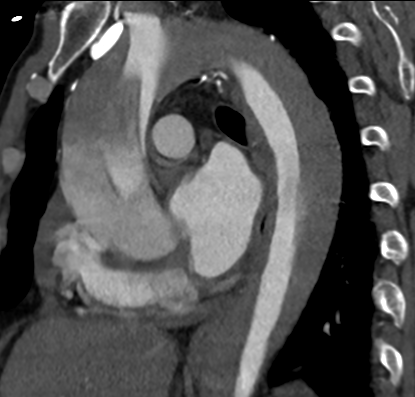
CT angiography, oblique sagittal view along the aortic arch.
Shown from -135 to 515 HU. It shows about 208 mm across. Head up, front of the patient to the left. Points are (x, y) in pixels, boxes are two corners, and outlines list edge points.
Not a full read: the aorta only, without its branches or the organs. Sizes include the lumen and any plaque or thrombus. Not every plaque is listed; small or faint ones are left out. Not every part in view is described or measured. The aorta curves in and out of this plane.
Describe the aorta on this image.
Aorta from the ascending part to the descending thoracic part (62, 16)-(341, 396): dissected, with a true and a false lumen, up to about 38 mm wide on this picture. True lumen: outline (150, 18) (159, 20) (163, 33) (163, 60) (160, 62) (157, 88) (147, 119) (144, 143) (141, 144) (138, 124) (141, 78) (139, 74) (127, 71) (125, 64) (131, 41) (129, 24); outline (237, 63) (245, 63) (257, 71) (286, 111) (296, 143) (299, 178) (294, 198) (299, 218) (294, 223) (291, 269) (278, 315) (266, 339) (264, 356) (247, 396) (235, 396) (236, 380) (276, 228) (279, 177) (274, 150) (246, 101) (240, 77) (234, 70). False lumen: outline (126, 27) (130, 41) (124, 71) (127, 77) (135, 73) (140, 78) (139, 85) (129, 84) (126, 90) (139, 93) (138, 120) (132, 118) (126, 131) (111, 142) (103, 135) (88, 145) (80, 137) (71, 145) (66, 143) (62, 126) (71, 93) (84, 80) (82, 74) (112, 50); outline (166, 16) (204, 16) (258, 30) (296, 63) (332, 125) (339, 159) (333, 233) (303, 306) (262, 367) (300, 219) (294, 129) (278, 95) (246, 62) (235, 62) (229, 72) (198, 69) (156, 100) (164, 60) (160, 19); outline (267, 244) (270, 245) (268, 261) (261, 275) (249, 333) (241, 354) (234, 396) (199, 396) (202, 376) (206, 373) (204, 366) (212, 350) (215, 336) (233, 312) (232, 308) (239, 302) (244, 287) (253, 281).
The ascending aorta is involved: Stanford type A.